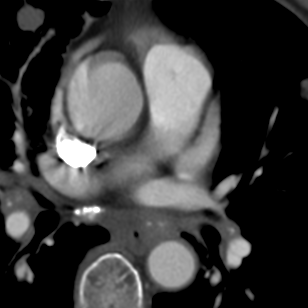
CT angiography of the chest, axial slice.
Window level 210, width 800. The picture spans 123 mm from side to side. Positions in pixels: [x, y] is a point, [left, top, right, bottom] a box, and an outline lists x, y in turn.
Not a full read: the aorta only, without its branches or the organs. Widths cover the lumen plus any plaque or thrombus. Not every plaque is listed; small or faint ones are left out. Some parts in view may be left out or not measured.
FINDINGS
Ascending aorta [69, 59, 140, 141]: single lumen, without aneurysm or stenosis, measuring 34 by 29 mm. Contrast-filled lumen: about 300 HU.
Descending thoracic aorta [149, 243, 193, 285]: not aneurysmal, dissected or narrowed, diameter about 18 mm.
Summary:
No aneurysm, dissection or stenosis here.